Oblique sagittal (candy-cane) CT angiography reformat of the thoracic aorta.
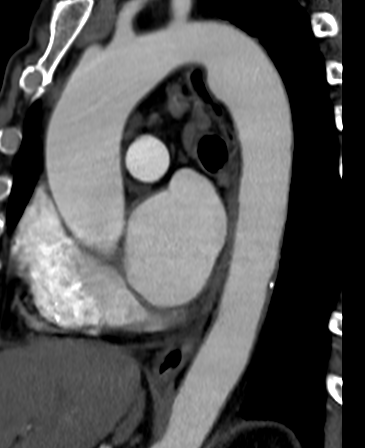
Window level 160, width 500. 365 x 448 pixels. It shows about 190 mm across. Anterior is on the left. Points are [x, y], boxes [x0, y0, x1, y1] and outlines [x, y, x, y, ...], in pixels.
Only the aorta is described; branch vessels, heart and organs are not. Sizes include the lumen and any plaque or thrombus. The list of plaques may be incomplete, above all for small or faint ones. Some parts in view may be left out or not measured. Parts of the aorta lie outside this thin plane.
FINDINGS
Aorta from the ascending part to the diaphragm [43, 21, 290, 447]: borderline calibre in the ascending part; not dissected or narrowed, up to about 38 mm wide on this picture. Non-calcified wall material: outline [219, 306, 222, 307, 221, 316, 208, 333, 207, 330, 211, 326, 213, 315]; outline [255, 329, 258, 329, 260, 334, 258, 340, 252, 345]; outline [267, 283, 272, 286, 271, 293, 268, 304, 264, 307, 263, 316, 260, 318, 259, 312, 265, 299].
IMPRESSION
Borderline calibre of the ascending aorta. Atherosclerosis, with non-calcified plaque or thrombus.